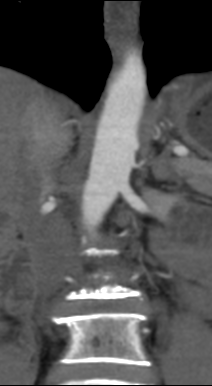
Coronal CT angiogram reformat of the abdominal aorta.
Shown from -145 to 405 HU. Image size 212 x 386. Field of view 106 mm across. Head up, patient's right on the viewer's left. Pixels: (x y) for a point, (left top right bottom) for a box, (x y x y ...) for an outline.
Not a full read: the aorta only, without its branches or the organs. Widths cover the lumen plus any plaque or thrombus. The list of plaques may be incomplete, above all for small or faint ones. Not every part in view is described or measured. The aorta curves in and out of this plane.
FINDINGS
Aorta from the diaphragm to the abdominal part outline (128 58 137 58 142 74 142 99 135 128 137 147 133 150 133 165 130 166 126 176 129 188 115 194 96 223 86 223 83 196 91 175 96 136 111 88 123 71): unremarkable, greatest width here about 20 mm.
Impression:
Normal aorta here.